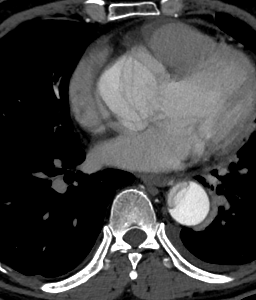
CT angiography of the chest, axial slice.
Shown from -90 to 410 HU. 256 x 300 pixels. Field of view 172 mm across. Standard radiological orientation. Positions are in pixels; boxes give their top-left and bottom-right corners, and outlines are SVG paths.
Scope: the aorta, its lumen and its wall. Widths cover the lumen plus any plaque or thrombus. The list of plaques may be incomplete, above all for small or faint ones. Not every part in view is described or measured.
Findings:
Descending aorta x1=168 y1=182 x2=218 y2=229: dissection, with two lumens, 36 x 30 mm. True lumen: outline M183 182L187 183L185 197L175 207L170 206L168 203V194L174 186Z, on the right anterior side, about 260 HU. False lumen: outline M189 182H194L199 185L206 193L209 202L208 212L205 217L194 225L180 223L171 215L172 210L186 197Z, near 350 HU. Non-calcified wall material: outline M205 189L212 191L216 195L218 200L217 212L207 227L196 229L192 227L199 224L209 212L210 202Z, along the left wall.
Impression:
Dissection of the descending aorta.